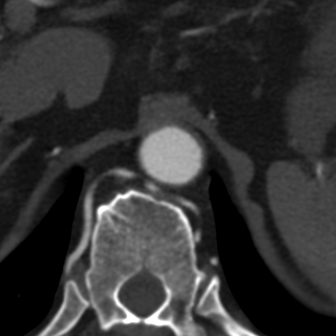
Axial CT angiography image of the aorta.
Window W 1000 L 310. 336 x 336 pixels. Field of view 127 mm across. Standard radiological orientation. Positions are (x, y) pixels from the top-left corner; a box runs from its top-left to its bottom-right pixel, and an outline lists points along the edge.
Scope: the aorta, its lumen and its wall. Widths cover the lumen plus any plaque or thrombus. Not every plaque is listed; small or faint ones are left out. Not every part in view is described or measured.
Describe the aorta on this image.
Aorta (139, 125)-(204, 185): single lumen, without aneurysm or stenosis, measuring 25 by 23 mm. Contrast-filled lumen: about 480 HU.